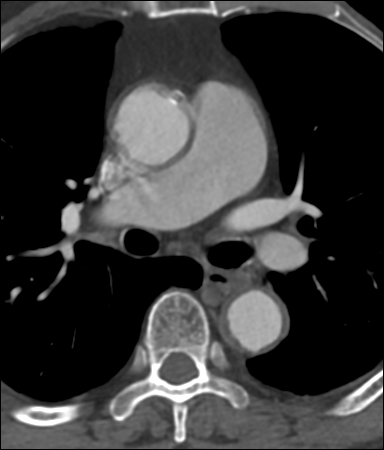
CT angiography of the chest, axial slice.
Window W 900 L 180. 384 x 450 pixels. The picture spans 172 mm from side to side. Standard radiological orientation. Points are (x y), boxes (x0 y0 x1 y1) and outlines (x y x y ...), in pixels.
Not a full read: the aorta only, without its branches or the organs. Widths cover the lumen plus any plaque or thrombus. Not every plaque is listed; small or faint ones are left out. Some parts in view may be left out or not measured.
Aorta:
Ascending aorta (108 81 192 167): slightly wide (borderline), with no dissection or stenosis, diameter about 38 mm. Non-calcified wall material: (119 99), on the right anterior side; (159 86), on the anterior side. Calcified plaque: (173 102), along the left anterior wall.
Descending aorta (219 291 288 350): not aneurysmal, dissected or narrowed, about 29 mm across. Contrast-filled lumen: (255 319). Non-calcified wall material: (224 327), along the right wall; (285 322), along the left wall.
Summary:
Borderline calibre of the ascending aorta. Calcified plaque and non-calcified plaque or thrombus.